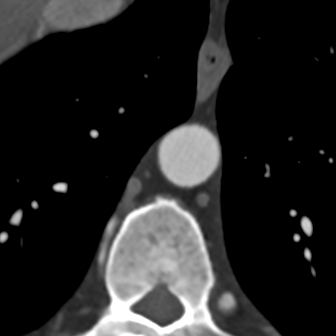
Transverse CT angiography image through the chest.
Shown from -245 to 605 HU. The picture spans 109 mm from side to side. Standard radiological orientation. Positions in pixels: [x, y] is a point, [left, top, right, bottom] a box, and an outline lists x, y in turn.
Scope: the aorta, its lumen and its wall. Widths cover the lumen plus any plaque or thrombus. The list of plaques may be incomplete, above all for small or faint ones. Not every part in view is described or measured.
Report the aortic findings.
Descending aorta: outline [181, 126, 205, 128, 218, 145, 216, 167, 204, 181, 193, 185, 174, 183, 159, 164, 159, 146]
- finding: single lumen, without aneurysm or stenosis
- size: measuring 20 by 19 mm